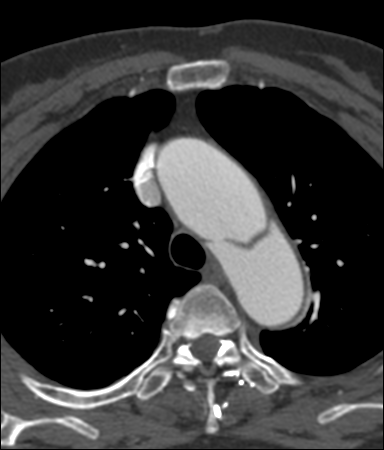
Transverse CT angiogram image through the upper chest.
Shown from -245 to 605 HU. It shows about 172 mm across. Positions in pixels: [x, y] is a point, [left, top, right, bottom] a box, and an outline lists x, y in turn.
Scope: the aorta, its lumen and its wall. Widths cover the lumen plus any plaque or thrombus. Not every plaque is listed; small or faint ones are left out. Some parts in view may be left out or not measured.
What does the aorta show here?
Aortic arch outline [180, 138, 198, 138, 212, 144, 239, 167, 255, 187, 264, 216, 276, 226, 290, 246, 300, 271, 302, 300, 297, 311, 288, 320, 277, 324, 260, 323, 243, 308, 216, 255, 204, 239, 179, 218, 162, 186, 149, 178, 149, 171, 155, 165, 159, 152, 171, 141]: partly dissected, seen along its length, about 35 mm in width. True lumen: outline [180, 138, 198, 138, 212, 144, 243, 171, 248, 188, 255, 188, 263, 206, 264, 215, 249, 240, 225, 239, 248, 249, 233, 281, 207, 245, 211, 240, 179, 218, 159, 180, 158, 168, 168, 149, 166, 145]. False lumen: outline [272, 225, 275, 225, 282, 235, 280, 241, 286, 241, 290, 246, 297, 262, 302, 281, 302, 300, 288, 320, 277, 324, 264, 324, 256, 321, 243, 308, 233, 283, 250, 250, 271, 232], about 370 HU.